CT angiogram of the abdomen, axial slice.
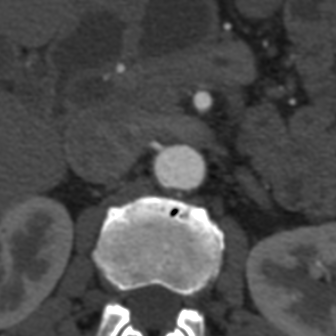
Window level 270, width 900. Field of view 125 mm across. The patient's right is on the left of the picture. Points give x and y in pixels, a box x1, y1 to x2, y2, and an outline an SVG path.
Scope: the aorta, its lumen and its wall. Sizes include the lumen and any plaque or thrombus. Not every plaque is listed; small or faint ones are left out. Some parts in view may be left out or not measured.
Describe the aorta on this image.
Abdominal aorta: x1=155 y1=146 x2=202 y2=188
- finding: single lumen, without aneurysm or stenosis
- size: 19 x 16 mm
- lumen: near 400 HU